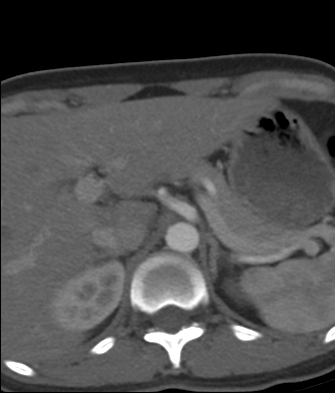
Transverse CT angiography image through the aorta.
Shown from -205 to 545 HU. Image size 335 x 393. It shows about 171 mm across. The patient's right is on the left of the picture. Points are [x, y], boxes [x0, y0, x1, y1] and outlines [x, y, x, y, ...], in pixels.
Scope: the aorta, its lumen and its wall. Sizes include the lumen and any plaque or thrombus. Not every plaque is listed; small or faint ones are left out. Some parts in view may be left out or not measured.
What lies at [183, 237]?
Contrast-filled lumen of the aorta.
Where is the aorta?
Outline [178, 223, 189, 223, 197, 232, 197, 244, 190, 251, 174, 249, 166, 240, 168, 229].
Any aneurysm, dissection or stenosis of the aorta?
Normal.
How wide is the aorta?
Measuring 17 by 15 mm.
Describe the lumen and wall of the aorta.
Contrast-filled lumen: about 280 HU.